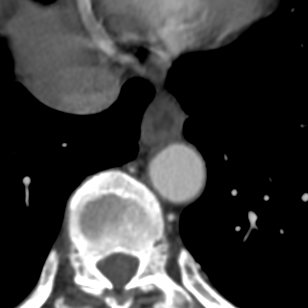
Transverse CT angiogram image through the aorta.
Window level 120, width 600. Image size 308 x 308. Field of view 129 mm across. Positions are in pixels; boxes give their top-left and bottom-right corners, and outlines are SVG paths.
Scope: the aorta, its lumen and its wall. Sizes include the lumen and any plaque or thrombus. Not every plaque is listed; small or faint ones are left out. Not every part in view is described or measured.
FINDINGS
Aorta outline M173 145L186 147L200 163L199 186L184 199L165 196L155 186L152 178L153 162Z: normal, about 22 mm across.
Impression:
Normal aorta here.